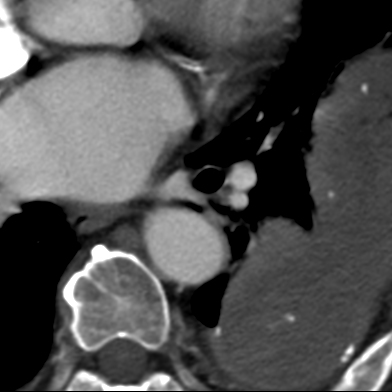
CT angiogram of the chest, axial slice.
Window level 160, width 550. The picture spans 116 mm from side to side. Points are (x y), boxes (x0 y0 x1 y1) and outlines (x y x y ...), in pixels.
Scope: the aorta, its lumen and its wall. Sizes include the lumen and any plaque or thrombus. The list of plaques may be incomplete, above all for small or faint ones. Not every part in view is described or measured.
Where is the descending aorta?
(145 207 223 283).
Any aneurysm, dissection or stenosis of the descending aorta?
Not aneurysmal, dissected or narrowed.
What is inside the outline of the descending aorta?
Contrast-filled lumen: about 240 HU.
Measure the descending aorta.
Short axis about 21 mm (oblique cut).